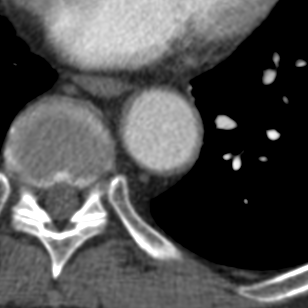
Transverse CT angiography image through the chest.
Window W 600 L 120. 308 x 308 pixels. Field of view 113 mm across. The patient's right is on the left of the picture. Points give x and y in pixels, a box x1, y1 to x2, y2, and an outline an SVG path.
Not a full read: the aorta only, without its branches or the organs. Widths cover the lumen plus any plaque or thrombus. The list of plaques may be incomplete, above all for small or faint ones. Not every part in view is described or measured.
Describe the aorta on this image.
Descending aorta x1=125 y1=91 x2=196 y2=169: not aneurysmal, dissected or narrowed, measuring 29 by 26 mm. Patent lumen: about 240 HU.